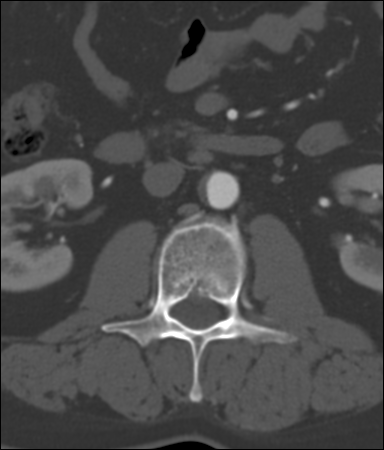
Transverse CT angiogram image through the abdomen.
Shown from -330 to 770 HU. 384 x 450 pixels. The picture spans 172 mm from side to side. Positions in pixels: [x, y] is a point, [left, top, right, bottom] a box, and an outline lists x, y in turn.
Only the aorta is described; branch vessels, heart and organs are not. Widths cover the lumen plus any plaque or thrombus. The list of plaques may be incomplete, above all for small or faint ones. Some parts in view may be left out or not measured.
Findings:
Abdominal aorta outline [216, 173, 228, 174, 236, 183, 236, 197, 228, 206, 213, 206, 201, 195, 201, 183]: single lumen, without aneurysm or stenosis, 16 x 16 mm. Non-calcified plaque or thrombus: [204, 192], on the right side, near 50 HU.
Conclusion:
No aneurysm, dissection or stenosis here. Atherosclerosis, with non-calcified plaque or thrombus.